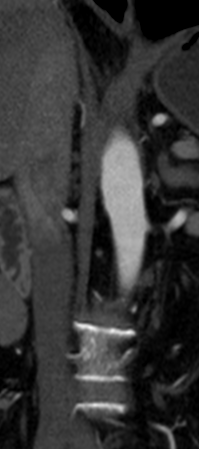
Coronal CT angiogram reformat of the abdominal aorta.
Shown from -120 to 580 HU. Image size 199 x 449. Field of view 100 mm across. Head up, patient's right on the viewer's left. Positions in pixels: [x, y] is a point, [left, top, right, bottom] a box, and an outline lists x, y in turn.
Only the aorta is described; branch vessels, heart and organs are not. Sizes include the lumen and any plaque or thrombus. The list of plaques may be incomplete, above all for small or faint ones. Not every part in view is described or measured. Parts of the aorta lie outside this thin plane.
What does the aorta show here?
Abdominal aorta [103, 141, 146, 282]: single lumen, without aneurysm or stenosis, up to about 19 mm wide on this picture.